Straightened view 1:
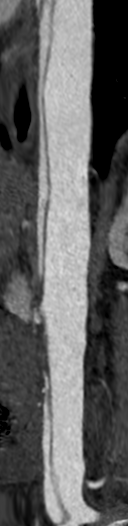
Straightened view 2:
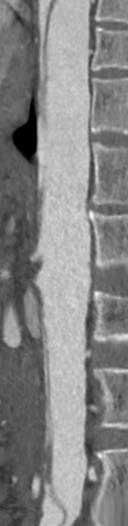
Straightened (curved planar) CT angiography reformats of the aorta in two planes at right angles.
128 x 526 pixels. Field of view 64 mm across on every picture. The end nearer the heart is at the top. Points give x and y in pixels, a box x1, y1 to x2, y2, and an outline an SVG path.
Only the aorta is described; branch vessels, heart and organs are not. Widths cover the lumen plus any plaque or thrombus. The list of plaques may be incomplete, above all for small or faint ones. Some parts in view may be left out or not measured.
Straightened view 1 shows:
[{"segment": "aorta from the descending thoracic part to the abdominal part", "location": "x1=36 y1=0 x2=99 y2=525", "finding": "dissection, with two lumens", "size": "up to about 26 mm wide on this picture", "true lumen": "outline M44 0L58 1L51 10L55 26L50 29L45 49L49 56L46 58L44 99L41 101L45 103L43 128L48 139L45 147L49 158L46 180L51 191L45 203L42 226L45 273L40 274L37 232L41 136L39 60Z; outline M45 403L52 407L48 410L52 414L50 418L52 437L49 441V456L53 458L52 478L57 488V500L66 514L59 524L49 516L44 499L45 468L42 437Z", "false lumen": "(x=69, y=155), about 490 HU"}]
Conclusion:
Dissection of the descending thoracic aorta and abdominal aorta.